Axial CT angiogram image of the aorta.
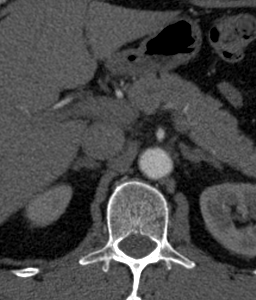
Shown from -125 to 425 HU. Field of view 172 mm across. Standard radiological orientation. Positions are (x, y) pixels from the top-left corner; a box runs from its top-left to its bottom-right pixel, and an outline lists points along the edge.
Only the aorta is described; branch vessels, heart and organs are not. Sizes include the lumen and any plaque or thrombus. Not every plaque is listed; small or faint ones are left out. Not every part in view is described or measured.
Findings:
Aorta (140, 148)-(171, 178): single lumen, without aneurysm or stenosis, measuring 22 by 20 mm. Lumen: about 230 HU.
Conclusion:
No aneurysm, dissection or stenosis here.